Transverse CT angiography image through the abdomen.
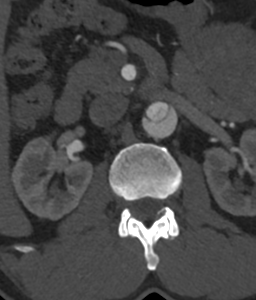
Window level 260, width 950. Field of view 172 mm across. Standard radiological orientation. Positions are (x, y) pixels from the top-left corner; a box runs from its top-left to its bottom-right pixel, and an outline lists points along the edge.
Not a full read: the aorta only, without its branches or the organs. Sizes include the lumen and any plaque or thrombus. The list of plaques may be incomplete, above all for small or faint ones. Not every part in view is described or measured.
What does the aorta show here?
Abdominal aorta (143, 102)-(175, 136): dissection, 24 x 22 mm. True lumen: (156, 111), along the right anterior wall, near 330 HU. False lumen: outline (172, 109) (175, 113) (175, 124) (174, 128) (171, 128) (169, 133) (159, 136) (148, 131) (148, 127) (166, 119), on the left posterior side, near 280 HU.